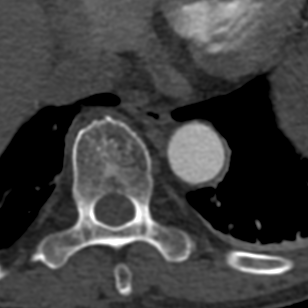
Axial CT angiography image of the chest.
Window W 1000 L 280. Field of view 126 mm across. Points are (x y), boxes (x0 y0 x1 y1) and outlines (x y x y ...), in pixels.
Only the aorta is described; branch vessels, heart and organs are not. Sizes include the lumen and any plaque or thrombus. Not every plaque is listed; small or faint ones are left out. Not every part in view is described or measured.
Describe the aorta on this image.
Descending aorta outline (189 123 208 126 218 136 225 151 223 166 208 181 188 182 171 169 168 143 179 127): no aneurysm, dissection or stenosis, diameter about 24 mm. Contrast-filled lumen: about 430 HU.